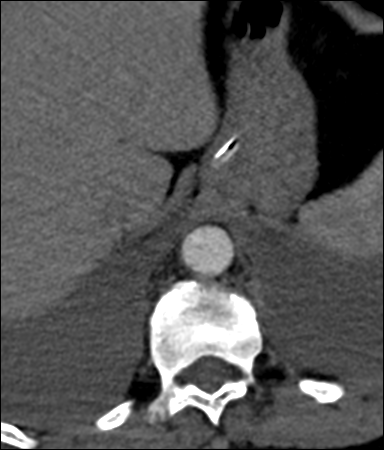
Axial CT angiography image of the aorta.
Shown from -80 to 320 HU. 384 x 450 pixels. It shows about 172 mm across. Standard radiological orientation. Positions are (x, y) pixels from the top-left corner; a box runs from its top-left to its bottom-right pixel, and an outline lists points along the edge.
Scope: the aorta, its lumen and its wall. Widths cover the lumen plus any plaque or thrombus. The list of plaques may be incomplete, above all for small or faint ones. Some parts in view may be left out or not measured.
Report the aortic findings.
Aorta: (182, 227)-(233, 278)
- finding: not aneurysmal, dissected or narrowed
- size: 23 x 23 mm